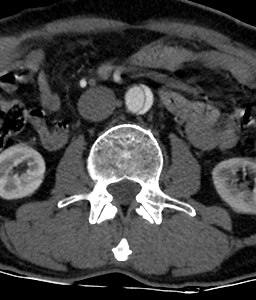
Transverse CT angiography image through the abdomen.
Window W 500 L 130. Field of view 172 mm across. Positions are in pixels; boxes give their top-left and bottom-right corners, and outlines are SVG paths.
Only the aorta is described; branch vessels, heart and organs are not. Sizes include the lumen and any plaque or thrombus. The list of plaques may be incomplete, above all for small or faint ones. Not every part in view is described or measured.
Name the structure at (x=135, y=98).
True lumen of the abdominal aorta.
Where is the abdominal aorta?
x1=126 y1=86 x2=152 y2=113.
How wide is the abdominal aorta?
About 18 mm across.
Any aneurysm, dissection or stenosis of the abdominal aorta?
Dissection, with two lumens.
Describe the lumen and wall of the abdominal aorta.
True lumen: (x=135, y=98), on the right side, about 220 HU. False lumen: outline M143 86L147 87L152 95L151 104L143 113L141 110L146 101Z, along the left wall, near 260 HU.